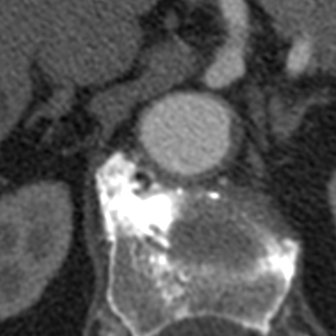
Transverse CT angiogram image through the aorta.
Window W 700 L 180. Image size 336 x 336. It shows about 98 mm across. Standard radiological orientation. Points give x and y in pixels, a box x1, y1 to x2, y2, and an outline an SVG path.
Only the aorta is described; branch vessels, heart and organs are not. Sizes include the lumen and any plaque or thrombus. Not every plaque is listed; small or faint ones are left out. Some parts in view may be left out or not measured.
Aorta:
Aorta x1=141 y1=95 x2=239 y2=177: mildly dilated, measuring 29 by 24 mm. Non-calcified plaque or thrombus: (x=234, y=132), along the left wall, near 50 HU.
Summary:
Mild dilatation of the aorta. Non-calcified plaque or thrombus.